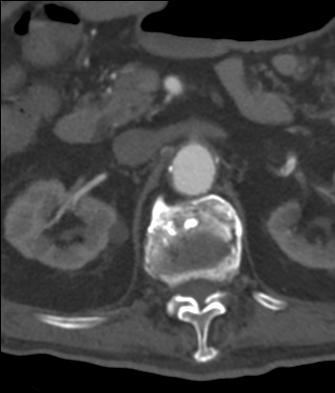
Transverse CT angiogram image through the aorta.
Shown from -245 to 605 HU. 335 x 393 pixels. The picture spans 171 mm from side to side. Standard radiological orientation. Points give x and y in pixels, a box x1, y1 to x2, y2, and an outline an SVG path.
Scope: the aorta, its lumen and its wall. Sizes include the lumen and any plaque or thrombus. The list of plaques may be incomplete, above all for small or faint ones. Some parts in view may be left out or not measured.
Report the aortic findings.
Aorta x1=170 y1=144 x2=214 y2=194: no aneurysm, dissection or stenosis, diameter about 24 mm. Contrast-filled lumen: about 340 HU. Wall calcification: (x=171, y=168), on the right side.